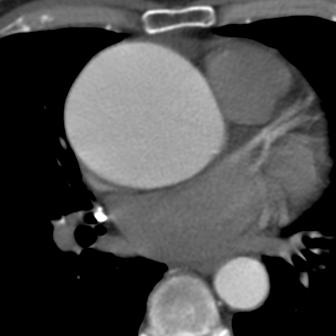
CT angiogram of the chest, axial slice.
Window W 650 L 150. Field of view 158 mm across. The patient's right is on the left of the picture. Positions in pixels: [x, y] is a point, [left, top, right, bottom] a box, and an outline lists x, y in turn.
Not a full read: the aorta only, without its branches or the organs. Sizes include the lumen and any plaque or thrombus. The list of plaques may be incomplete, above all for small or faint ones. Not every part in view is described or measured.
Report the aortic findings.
Ascending aorta [65, 42, 223, 187]: aneurysmal, about 71 mm across. Contrast-filled lumen: near 240 HU.
Descending thoracic aorta [214, 257, 268, 309]: single lumen, without aneurysm or stenosis, measuring 26 by 25 mm. Contrast-filled lumen: near 320 HU.